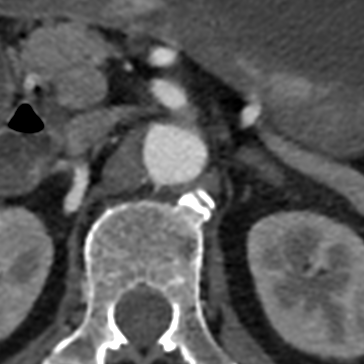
Axial CT angiography image of the abdomen.
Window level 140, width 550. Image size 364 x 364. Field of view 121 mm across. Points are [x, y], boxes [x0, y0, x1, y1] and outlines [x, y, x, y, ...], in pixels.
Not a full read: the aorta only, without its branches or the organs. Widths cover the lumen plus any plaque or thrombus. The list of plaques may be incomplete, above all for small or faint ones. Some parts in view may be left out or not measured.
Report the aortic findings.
[{"segment": "abdominal aorta", "location": "outline [155, 125, 186, 129, 203, 144, 205, 158, 192, 179, 157, 183, 152, 178, 144, 162, 144, 146, 148, 132]", "finding": "no aneurysm, dissection or stenosis", "size": "about 20 mm across"}]